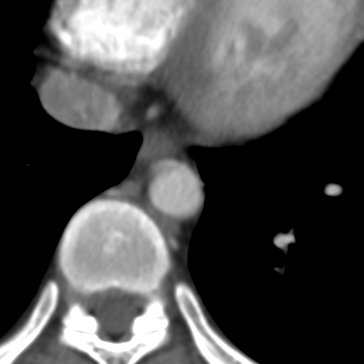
CT angiography of the chest, axial slice.
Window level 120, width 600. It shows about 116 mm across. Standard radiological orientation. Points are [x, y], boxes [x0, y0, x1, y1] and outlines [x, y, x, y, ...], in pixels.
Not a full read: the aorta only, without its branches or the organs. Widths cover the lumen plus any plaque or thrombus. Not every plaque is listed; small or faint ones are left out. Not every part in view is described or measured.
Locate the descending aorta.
[152, 166, 198, 213].
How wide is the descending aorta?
Diameter about 15 mm.
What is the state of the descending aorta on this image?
Unremarkable.
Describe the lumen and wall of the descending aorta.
Contrast-filled lumen: near 240 HU.